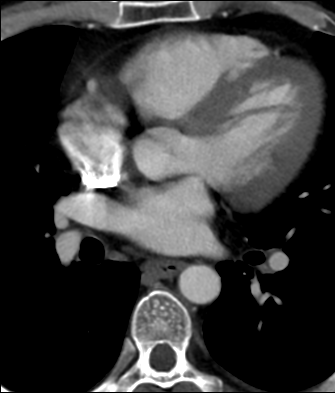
Transverse CT angiogram image through the chest.
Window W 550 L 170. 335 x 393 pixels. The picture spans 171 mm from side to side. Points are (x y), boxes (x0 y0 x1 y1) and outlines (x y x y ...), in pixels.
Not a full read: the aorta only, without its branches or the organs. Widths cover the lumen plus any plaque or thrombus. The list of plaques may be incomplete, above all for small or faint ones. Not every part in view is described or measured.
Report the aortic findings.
Descending aorta: outline (194 266 210 267 218 275 219 290 209 302 192 302 181 289 181 275 189 267)
- finding: unremarkable
- size: diameter about 20 mm
- contrast-filled lumen: near 260 HU